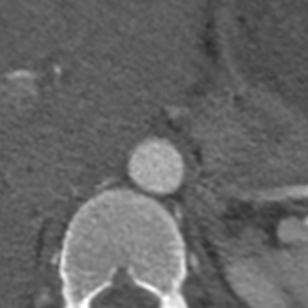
CT angiography of the aorta, axial slice.
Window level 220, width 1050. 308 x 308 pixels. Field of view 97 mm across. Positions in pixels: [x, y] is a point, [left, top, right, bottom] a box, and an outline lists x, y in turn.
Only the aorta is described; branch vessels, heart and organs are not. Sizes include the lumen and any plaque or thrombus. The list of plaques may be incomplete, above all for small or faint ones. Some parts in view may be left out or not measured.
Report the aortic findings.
Aorta [129, 140, 181, 191]: normal, diameter about 17 mm.